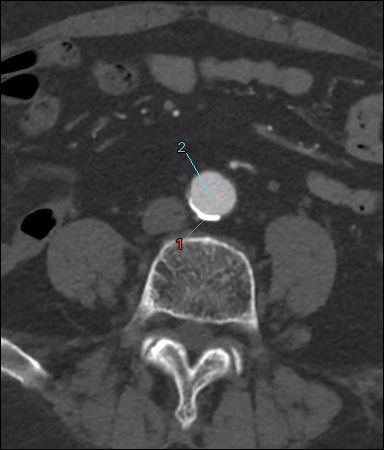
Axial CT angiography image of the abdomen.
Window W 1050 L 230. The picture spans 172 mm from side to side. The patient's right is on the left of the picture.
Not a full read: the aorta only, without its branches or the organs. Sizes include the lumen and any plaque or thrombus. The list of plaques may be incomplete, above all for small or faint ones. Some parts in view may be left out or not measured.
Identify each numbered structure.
1. Wall calcification in the abdominal aorta.
2. Lumen of the abdominal aorta.
No aneurysm, dissection or stenosis here. Calcified plaque.